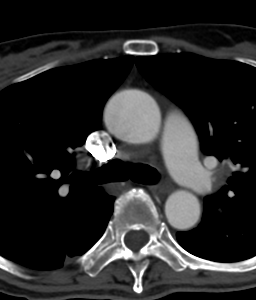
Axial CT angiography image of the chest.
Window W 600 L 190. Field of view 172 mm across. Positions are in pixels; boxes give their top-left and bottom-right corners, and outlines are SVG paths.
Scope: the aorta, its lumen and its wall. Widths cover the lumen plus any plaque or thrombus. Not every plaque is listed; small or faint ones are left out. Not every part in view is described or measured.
Aorta:
Ascending aorta x1=105 y1=90 x2=160 y2=143: slightly wide (borderline), with no dissection or stenosis, diameter about 37 mm.
Descending aorta x1=165 y1=191 x2=199 y2=228: normal, diameter about 25 mm.
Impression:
Borderline calibre of the ascending aorta.